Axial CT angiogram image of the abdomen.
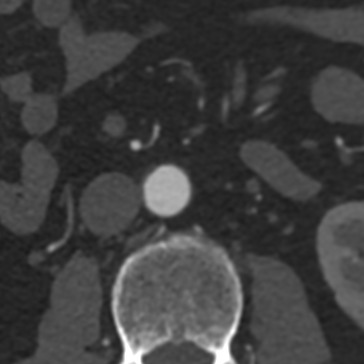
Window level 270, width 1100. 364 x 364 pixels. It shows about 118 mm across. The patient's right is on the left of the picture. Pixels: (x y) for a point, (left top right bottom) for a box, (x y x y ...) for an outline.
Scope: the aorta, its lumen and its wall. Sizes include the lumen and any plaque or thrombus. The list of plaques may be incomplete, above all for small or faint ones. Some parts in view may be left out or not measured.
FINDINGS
Abdominal aorta outline (162 165 179 169 190 186 186 204 171 215 154 213 143 198 143 184): not aneurysmal, dissected or narrowed, measuring 17 by 15 mm.
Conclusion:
No aneurysm, dissection or stenosis here.